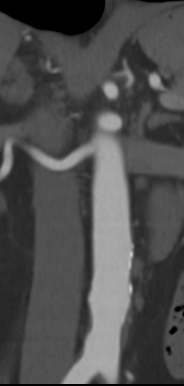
Coronal CT angiography reformat of the abdominal aorta.
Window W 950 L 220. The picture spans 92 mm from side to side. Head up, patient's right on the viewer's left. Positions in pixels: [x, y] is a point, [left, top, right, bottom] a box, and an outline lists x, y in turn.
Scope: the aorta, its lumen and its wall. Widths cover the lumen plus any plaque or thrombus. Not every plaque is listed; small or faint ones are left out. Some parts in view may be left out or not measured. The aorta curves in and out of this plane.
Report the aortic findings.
Abdominal aorta: [77, 119, 133, 383]
- finding: no aneurysm, dissection or stenosis
- size: greatest width here about 21 mm
- non-calcified plaque or thrombus: outline [126, 318, 129, 319, 125, 330, 126, 344, 121, 347, 120, 335], near 40 HU